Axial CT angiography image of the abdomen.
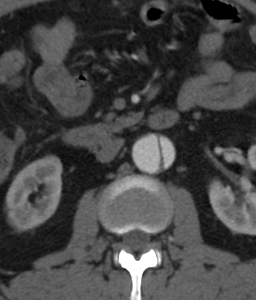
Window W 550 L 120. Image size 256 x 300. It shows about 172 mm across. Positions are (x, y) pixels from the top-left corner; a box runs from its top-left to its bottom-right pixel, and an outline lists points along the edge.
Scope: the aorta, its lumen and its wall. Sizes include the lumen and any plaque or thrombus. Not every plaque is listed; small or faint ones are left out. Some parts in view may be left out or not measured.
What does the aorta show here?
Abdominal aorta: (133, 135)-(174, 172)
- finding: dissection, with two lumens
- size: measuring 28 by 25 mm
- true lumen: outline (160, 137) (166, 138) (171, 143) (174, 151) (174, 157) (166, 168) (164, 167) (165, 164), along the left wall, near 220 HU
- false lumen: outline (149, 135) (156, 136) (158, 144) (159, 163) (158, 169) (154, 172) (141, 169) (136, 164) (133, 157) (134, 144), along the right wall, about 210 HU
- non-calcified wall material: (161, 166), on the left posterior side, near 60 HU